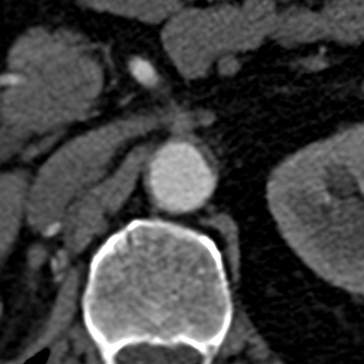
Transverse CT angiogram image through the aorta.
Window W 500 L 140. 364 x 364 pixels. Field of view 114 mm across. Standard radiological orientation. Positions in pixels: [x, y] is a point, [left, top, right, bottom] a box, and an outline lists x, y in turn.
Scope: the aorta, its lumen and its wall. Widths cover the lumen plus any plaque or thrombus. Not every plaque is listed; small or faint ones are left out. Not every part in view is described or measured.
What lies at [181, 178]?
Patent lumen of the aorta.
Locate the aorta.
[150, 140, 212, 210].
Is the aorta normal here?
No aneurysm, dissection or stenosis.
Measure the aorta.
23 x 20 mm.
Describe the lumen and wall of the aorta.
Patent lumen: about 230 HU. Non-calcified plaque or thrombus: [206, 156], on the left anterior side.